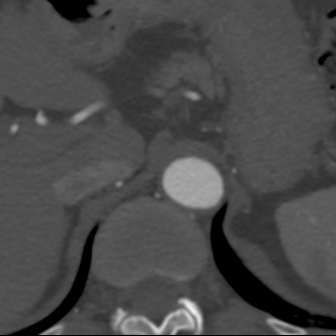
CT angiogram of the aorta, axial slice.
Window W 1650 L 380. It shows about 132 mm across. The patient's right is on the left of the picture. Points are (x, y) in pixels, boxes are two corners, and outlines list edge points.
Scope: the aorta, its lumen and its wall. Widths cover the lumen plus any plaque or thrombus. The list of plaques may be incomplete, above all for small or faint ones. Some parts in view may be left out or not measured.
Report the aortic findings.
Aorta (163, 157)-(222, 207): not aneurysmal, dissected or narrowed, short axis about 20 mm (oblique cut). Contrast-filled lumen: near 600 HU.